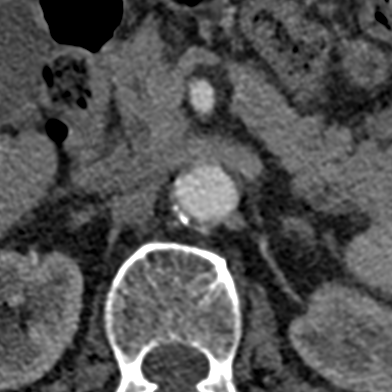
Transverse CT angiography image through the abdomen.
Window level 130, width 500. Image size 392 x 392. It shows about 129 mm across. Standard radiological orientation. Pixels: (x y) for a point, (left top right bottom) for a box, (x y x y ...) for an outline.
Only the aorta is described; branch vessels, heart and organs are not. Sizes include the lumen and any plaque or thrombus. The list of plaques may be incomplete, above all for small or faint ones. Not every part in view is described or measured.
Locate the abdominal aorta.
Outline (197 165 215 165 232 182 236 192 234 209 213 223 182 223 172 209 174 180 185 167).
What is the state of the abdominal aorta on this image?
Single lumen, without aneurysm or stenosis.
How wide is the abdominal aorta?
Diameter about 21 mm.
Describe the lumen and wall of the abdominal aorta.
Contrast-filled lumen: outline (203 165 216 166 232 182 236 192 234 206 227 207 219 219 200 220 182 207 175 193 182 178). Calcified plaque: (184 220), along the right posterior wall.